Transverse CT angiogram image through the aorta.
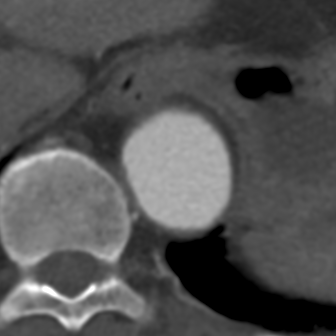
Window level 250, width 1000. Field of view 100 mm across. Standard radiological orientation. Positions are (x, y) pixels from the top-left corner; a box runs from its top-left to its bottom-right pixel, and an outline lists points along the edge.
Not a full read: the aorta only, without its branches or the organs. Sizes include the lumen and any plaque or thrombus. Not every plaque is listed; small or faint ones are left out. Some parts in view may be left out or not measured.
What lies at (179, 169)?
Contrast-filled lumen of the aorta.
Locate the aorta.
Outline (161, 112) (202, 116) (227, 150) (230, 198) (221, 214) (204, 228) (168, 228) (150, 219) (138, 205) (127, 180) (122, 149) (136, 128).
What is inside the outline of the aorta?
Contrast-filled lumen: near 410 HU.
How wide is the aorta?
About 31 mm wide, cut at a slant.
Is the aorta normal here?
Wider than usual; no dissection or stenosis.